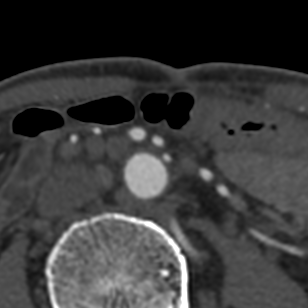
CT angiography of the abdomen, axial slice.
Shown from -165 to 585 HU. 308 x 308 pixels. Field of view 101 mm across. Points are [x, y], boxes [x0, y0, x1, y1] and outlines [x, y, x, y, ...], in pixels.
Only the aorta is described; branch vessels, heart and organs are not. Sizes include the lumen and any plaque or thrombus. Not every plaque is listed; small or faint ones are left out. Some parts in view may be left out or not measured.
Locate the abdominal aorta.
Outline [134, 154, 150, 154, 165, 167, 167, 183, 156, 196, 138, 198, 127, 187, 125, 167].
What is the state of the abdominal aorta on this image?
Single lumen, without aneurysm or stenosis.
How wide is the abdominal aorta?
About 15 mm across.
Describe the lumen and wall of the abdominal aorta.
Contrast-filled lumen: near 350 HU.